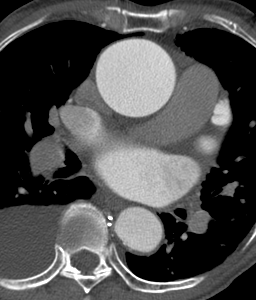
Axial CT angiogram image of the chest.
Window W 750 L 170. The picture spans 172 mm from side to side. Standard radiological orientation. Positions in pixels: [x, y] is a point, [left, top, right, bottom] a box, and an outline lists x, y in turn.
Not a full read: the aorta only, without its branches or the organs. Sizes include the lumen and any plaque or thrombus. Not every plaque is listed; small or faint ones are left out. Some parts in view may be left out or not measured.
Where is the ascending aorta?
Outline [128, 39, 144, 39, 155, 43, 166, 52, 174, 66, 175, 83, 170, 96, 161, 107, 147, 115, 128, 116, 115, 111, 106, 103, 97, 87, 96, 67, 101, 54, 113, 44].
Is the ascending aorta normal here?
Aneurysm.
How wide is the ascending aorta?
54 x 52 mm.
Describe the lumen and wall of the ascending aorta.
Lumen: about 380 HU.
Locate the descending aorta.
Outline [129, 207, 144, 208, 151, 212, 159, 221, 162, 234, 159, 242, 152, 250, 140, 251, 128, 249, 122, 244, 122, 240, 115, 232, 114, 225, 116, 220, 121, 212].
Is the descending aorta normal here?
Wider than usual; no dissection or stenosis.
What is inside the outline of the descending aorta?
Lumen: near 320 HU.
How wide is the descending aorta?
Measuring 33 by 29 mm.